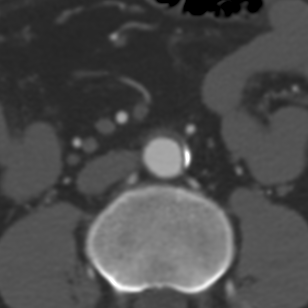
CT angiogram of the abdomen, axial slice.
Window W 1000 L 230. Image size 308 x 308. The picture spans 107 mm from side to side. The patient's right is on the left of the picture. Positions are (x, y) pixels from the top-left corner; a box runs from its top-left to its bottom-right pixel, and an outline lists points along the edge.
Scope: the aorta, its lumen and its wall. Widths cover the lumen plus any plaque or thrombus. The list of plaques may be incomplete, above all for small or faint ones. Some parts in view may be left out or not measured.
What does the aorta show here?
Abdominal aorta (143, 130)-(188, 175): no aneurysm, dissection or stenosis, about 16 mm across. Patent lumen: outline (156, 138) (170, 139) (182, 150) (184, 163) (175, 175) (157, 175) (147, 165) (145, 147), about 380 HU. Non-calcified plaque or thrombus: (170, 135), along the anterior wall, about 40 HU. Calcified plaque: (187, 156), along the left wall.